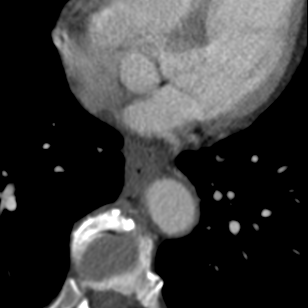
CT angiography of the chest, axial slice.
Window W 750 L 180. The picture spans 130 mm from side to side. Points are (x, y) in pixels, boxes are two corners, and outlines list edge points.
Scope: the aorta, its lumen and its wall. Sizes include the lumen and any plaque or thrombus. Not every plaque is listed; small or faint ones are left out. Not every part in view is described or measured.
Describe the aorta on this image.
Descending aorta: (149, 181)-(192, 231)
- finding: single lumen, without aneurysm or stenosis
- size: about 18 mm wide, cut at a slant
- patent lumen: near 250 HU